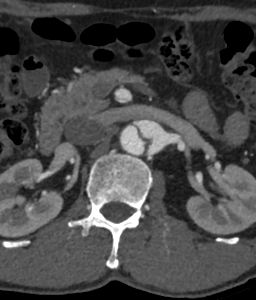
Transverse CT angiogram image through the aorta.
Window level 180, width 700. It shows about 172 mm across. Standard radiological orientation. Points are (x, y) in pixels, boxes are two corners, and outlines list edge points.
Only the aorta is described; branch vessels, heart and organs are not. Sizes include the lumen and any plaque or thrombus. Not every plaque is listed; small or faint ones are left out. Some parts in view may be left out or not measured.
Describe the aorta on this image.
Aorta outline (141, 120) (148, 120) (156, 123) (166, 133) (167, 142) (152, 154) (145, 152) (134, 154) (128, 152) (121, 143) (121, 134) (123, 131) (128, 126): dissected, with a true and a false lumen, 31 x 23 mm. True lumen: outline (128, 126) (133, 126) (136, 129) (137, 137) (143, 143) (143, 150) (139, 154) (128, 152) (121, 143) (121, 134), along the right wall, about 350 HU. False lumen: (152, 130), along the left wall, near 330 HU.